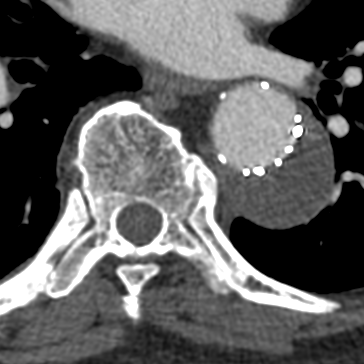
CT angiogram of the chest, axial slice.
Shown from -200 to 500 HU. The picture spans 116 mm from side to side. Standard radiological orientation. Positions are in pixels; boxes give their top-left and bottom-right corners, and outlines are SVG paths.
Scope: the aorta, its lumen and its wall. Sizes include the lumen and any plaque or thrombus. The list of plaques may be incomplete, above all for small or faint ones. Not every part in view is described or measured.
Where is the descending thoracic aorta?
x1=205 y1=81 x2=332 y2=225.
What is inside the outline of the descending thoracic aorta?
True lumen: outline M252 81H257L262 90L276 88L288 95L294 107L290 133L296 141L285 145L284 155L276 156L271 164L243 166L235 171L214 146L211 126L217 107L228 99V94L236 86Z, along the right anterior wall. Non-calcified wall material: (x=293, y=192), on the left posterior side, about 30 HU. A stent is in place; its struts show as bright spots around the lumen.
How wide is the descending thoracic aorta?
48 x 38 mm.
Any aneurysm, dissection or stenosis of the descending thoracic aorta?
Dissected segment.